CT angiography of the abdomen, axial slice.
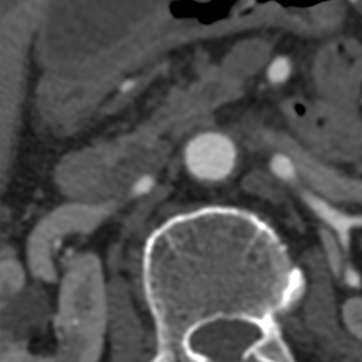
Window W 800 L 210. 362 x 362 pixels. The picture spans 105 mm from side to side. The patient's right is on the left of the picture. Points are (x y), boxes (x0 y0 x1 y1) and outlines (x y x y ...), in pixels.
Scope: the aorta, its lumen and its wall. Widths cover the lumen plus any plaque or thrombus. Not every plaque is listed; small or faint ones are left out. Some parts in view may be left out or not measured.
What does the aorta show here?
Abdominal aorta (183 132 235 180): not aneurysmal, dissected or narrowed, diameter about 15 mm. Patent lumen: near 370 HU.